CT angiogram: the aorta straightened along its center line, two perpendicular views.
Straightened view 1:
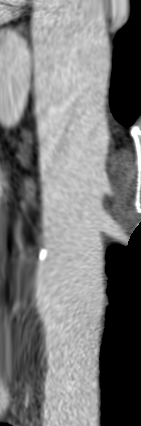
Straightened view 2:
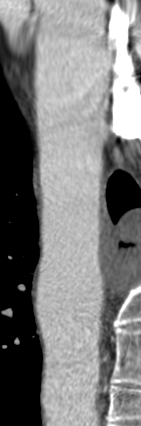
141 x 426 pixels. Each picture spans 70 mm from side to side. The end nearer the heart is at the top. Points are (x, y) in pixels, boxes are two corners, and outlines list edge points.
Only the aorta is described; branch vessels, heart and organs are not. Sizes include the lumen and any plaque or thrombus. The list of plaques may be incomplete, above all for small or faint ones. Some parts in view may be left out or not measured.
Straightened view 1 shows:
Aorta from the ascending part to the descending thoracic part (32, 0)-(109, 425): borderline calibre in the ascending part; not dissected or narrowed, greatest width here about 38 mm. Non-calcified wall material: (44, 372). Wall calcification: (43, 254).
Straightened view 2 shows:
Aorta from the ascending part to the descending thoracic part (33, 0)-(112, 425): slightly wide in the ascending part (borderline), with no dissection or stenosis, up to about 38 mm wide on this picture. Non-calcified wall material: (97, 402).
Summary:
Borderline calibre of the ascending aorta. Atherosclerosis, with calcified and non-calcified wall material.